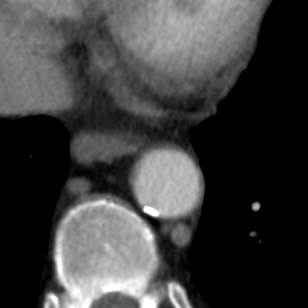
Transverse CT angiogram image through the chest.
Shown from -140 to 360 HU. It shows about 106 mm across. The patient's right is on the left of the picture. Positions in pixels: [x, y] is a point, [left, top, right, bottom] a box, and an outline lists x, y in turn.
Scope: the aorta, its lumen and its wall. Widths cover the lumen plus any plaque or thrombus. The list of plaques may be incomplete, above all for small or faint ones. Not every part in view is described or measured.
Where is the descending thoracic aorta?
[133, 145, 204, 216].
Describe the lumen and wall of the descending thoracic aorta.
Lumen: outline [163, 150, 186, 156, 198, 176, 196, 200, 186, 212, 176, 216, 162, 216, 161, 210, 137, 196, 137, 180, 144, 159], about 210 HU. Calcified plaque: [149, 210], along the right posterior wall.
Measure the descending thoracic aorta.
Diameter about 25 mm.
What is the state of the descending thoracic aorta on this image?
No aneurysm, dissection or stenosis.